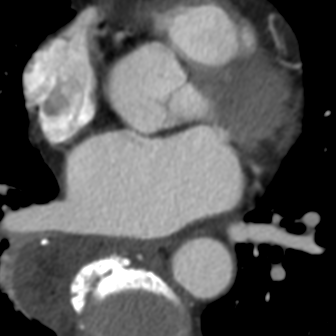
CT angiography of the chest, axial slice.
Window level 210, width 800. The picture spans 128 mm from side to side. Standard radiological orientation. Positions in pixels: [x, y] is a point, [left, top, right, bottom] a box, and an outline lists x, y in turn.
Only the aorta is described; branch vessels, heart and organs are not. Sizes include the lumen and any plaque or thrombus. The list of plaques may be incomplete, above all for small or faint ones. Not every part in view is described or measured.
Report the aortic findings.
Proximal ascending aorta: [112, 45, 206, 127]
- finding: no aneurysm, dissection or stenosis
- size: short axis about 30 mm (oblique cut)
- patent lumen: about 340 HU
Descending aorta: [173, 238, 230, 297]
- finding: single lumen, without aneurysm or stenosis
- size: diameter about 23 mm